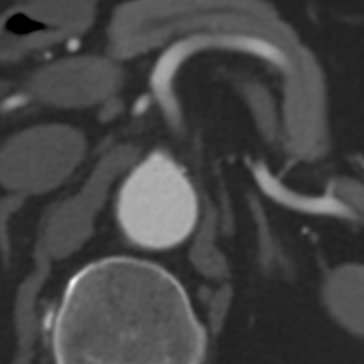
CT angiogram of the aorta, axial slice.
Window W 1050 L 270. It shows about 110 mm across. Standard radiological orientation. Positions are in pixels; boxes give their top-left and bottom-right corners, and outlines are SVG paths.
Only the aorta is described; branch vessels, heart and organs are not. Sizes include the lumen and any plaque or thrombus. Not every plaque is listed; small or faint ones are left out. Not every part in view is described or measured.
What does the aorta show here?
Aorta: x1=116 y1=163 x2=197 y2=248
- finding: mildly dilated
- size: diameter about 26 mm
- contrast-filled lumen: near 440 HU